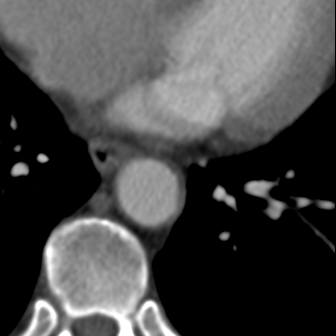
Transverse CT angiography image through the chest.
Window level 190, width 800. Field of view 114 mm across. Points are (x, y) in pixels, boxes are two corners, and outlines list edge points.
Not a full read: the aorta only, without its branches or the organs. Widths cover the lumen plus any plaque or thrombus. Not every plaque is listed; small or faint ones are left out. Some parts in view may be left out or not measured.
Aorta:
Descending aorta outline (140, 158) (160, 158) (168, 162) (184, 181) (184, 202) (180, 210) (160, 226) (140, 226) (132, 222) (116, 202) (118, 174): single lumen, without aneurysm or stenosis, 24 x 23 mm. Non-calcified wall material: (180, 197), on the left side, near 70 HU.
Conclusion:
No aneurysm, dissection or stenosis here. Non-calcified plaque or thrombus.